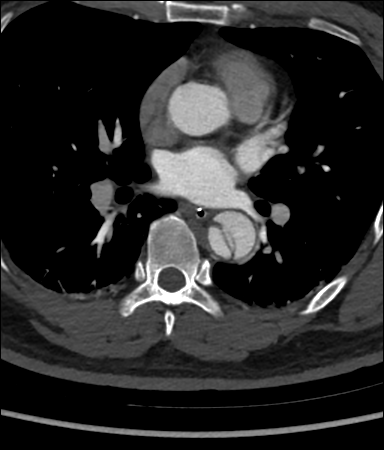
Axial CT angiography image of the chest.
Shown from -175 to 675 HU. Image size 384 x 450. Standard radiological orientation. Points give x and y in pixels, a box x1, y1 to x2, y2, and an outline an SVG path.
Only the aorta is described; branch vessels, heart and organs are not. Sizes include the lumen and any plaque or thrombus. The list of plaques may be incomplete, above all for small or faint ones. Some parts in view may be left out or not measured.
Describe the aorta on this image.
Proximal ascending aorta x1=170 y1=83 x2=227 y2=134: no aneurysm, dissection or stenosis.
Descending aorta x1=209 y1=212 x2=254 y2=258: dissection. True lumen: (x=218, y=241), on the right posterior side, near 420 HU. False lumen: (x=241, y=230), on the left anterior side, about 400 HU.
The ascending aorta is spared here and on the rest of the scan: Stanford type B.